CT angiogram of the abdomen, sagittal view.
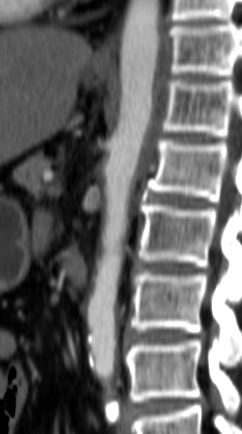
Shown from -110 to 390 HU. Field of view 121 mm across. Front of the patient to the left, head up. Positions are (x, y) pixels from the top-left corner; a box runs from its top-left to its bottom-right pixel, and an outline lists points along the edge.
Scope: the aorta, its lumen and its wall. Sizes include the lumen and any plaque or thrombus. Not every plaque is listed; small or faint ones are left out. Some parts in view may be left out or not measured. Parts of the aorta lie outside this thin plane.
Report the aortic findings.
Aorta from the descending thoracic part to the abdominal part outline (133, 0) (155, 0) (158, 38) (151, 107) (127, 186) (119, 236) (128, 245) (117, 292) (116, 378) (114, 383) (100, 383) (88, 367) (85, 308) (98, 241) (104, 240) (107, 225) (107, 144) (121, 116) (123, 34): no aneurysm, dissection or stenosis, greatest width here about 18 mm. Non-calcified wall material: outline (99, 241) (103, 242) (105, 249) (101, 259) (96, 262) (95, 256); outline (115, 346) (118, 348) (118, 365) (114, 369) (116, 378) (113, 383) (102, 383) (94, 376) (94, 371) (97, 369) (101, 374) (107, 374) (114, 368); outline (121, 241) (128, 242) (126, 256) (122, 261) (118, 249). Wall calcification: (90, 339); (91, 362).